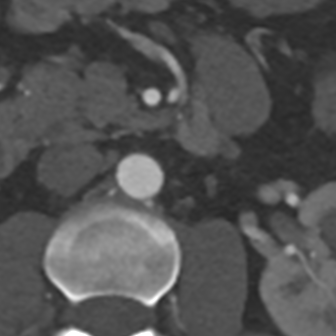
CT angiography of the abdomen, axial slice.
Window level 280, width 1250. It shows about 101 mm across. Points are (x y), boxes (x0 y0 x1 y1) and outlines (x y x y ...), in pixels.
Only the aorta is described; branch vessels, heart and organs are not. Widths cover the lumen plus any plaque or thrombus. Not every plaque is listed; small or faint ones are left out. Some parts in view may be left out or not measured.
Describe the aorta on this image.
Abdominal aorta (120 157 159 196): unremarkable, 12 x 12 mm.